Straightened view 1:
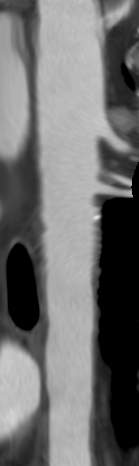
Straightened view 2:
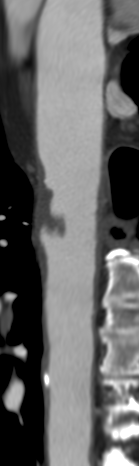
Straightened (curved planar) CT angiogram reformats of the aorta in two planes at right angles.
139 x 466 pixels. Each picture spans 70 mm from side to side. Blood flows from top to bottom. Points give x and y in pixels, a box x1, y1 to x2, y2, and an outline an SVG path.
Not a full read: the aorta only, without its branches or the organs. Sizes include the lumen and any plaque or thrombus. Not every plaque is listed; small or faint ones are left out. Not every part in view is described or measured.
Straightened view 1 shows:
Aorta from the ascending part to the descending thoracic part: x1=34 y1=0 x2=111 y2=465
- finding: single lumen, without aneurysm or stenosis
- size: greatest width here about 34 mm
- non-calcified wall material: outline M39 207L42 208L40 213L45 225L41 235L34 218Z; (x=45, y=315); outline M97 221L100 227L101 245L98 247L100 251L97 256L99 274L96 287L93 289L91 278L96 244L94 226Z
- calcified plaque: (x=96, y=217)
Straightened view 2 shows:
Aorta from the ascending part to the descending thoracic part: x1=31 y1=0 x2=105 y2=465
- finding: single lumen, without aneurysm or stenosis
- size: up to about 34 mm wide on this picture
- non-calcified wall material: (x=44, y=217); (x=97, y=255)
- calcified plaque: (x=46, y=379)
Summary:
No aneurysm, dissection or stenosis here. Atherosclerosis, with calcified and non-calcified wall material.